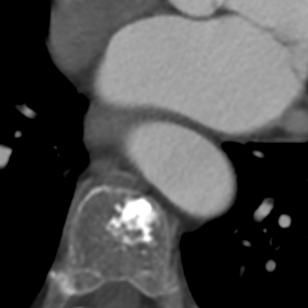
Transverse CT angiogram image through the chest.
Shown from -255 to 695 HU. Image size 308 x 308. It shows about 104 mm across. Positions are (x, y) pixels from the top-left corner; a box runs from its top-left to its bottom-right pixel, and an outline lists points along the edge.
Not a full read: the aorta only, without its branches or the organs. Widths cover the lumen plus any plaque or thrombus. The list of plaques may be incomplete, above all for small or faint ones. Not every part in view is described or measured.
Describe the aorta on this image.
[{"segment": "descending aorta", "location": "outline (144, 124) (179, 126) (200, 136) (220, 154) (230, 178) (228, 198) (220, 208) (212, 212) (190, 212) (176, 204) (144, 174) (128, 152) (130, 136)", "finding": "single lumen, without aneurysm or stenosis", "size": "cut lengthwise, about 22 mm wide"}]